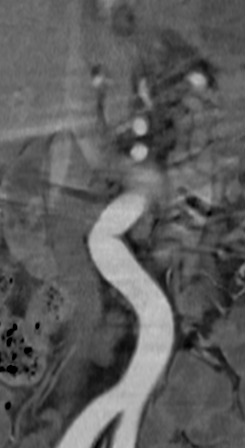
Coronal CT angiogram reformat of the abdominal aorta.
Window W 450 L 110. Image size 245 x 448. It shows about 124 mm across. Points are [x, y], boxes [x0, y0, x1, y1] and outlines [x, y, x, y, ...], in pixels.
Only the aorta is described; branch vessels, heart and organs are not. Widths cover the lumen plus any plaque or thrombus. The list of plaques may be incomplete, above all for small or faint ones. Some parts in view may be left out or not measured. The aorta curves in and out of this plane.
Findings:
Abdominal aorta outline [133, 190, 145, 192, 147, 200, 140, 215, 118, 238, 167, 301, 172, 318, 172, 343, 139, 412, 82, 412, 119, 385, 139, 345, 135, 324, 140, 318, 136, 308, 100, 272, 88, 242, 101, 213, 123, 194, 135, 194]: single lumen, without aneurysm or stenosis, up to about 19 mm wide on this picture.
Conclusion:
No aneurysm, dissection or stenosis here.